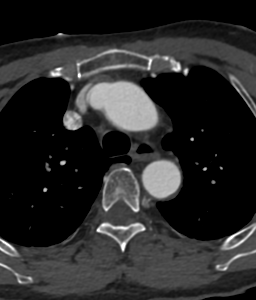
Transverse CT angiogram image through the chest.
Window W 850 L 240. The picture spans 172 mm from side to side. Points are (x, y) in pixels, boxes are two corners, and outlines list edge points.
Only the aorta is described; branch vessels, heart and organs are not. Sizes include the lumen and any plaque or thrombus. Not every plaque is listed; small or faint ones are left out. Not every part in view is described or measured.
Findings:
Ascending aorta (95, 81)-(157, 130): no aneurysm, dissection or stenosis, about 30 mm wide, cut at a slant. Lumen: near 420 HU.
Descending aorta (142, 160)-(180, 198): no aneurysm, dissection or stenosis, measuring 26 by 26 mm.
Summary:
No aneurysm, dissection or stenosis here.